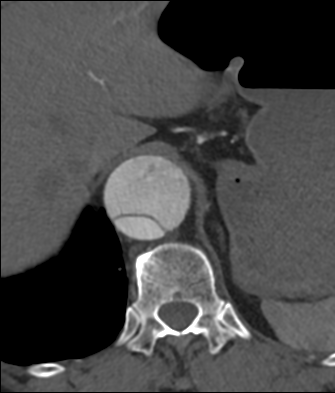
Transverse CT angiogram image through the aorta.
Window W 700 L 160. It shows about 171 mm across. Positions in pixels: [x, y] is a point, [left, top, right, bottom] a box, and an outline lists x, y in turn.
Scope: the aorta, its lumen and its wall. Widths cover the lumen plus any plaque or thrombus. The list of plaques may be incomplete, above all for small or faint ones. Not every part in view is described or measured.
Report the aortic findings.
Aorta [105, 156, 189, 239]: dissected and aneurysmal, 44 x 43 mm. True lumen: outline [125, 216, 148, 217, 159, 223, 164, 233, 155, 239, 138, 239, 128, 236, 114, 222, 118, 217], on the posterior side, near 280 HU. False lumen: [149, 193], about 230 HU.